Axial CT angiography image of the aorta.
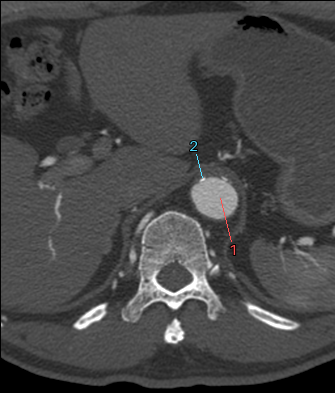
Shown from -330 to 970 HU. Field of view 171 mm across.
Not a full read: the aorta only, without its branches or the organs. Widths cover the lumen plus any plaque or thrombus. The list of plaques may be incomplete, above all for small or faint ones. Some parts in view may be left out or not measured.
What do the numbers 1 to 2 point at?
1. Patent lumen of the aorta.
2. Wall calcification in the aorta.
No aneurysm, dissection or stenosis here. Atherosclerosis, with calcified plaque.